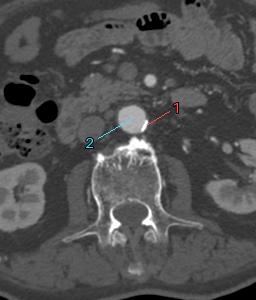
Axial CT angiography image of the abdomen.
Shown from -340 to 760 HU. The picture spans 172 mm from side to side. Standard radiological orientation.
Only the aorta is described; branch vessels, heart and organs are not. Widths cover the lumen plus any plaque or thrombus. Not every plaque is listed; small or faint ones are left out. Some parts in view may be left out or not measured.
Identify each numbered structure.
1. Wall calcification in the abdominal aorta.
2. Contrast-filled lumen of the abdominal aorta.
No aneurysm, dissection or stenosis here. Atherosclerosis, with calcified plaque.